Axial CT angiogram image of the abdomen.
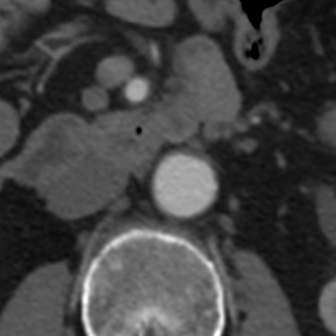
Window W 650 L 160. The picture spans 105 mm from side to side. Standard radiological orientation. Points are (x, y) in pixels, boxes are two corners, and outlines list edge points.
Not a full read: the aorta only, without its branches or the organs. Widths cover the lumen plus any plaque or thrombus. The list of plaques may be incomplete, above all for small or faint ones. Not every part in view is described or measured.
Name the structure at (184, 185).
Contrast-filled lumen of the abdominal aorta.
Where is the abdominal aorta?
(154, 156)-(214, 215).
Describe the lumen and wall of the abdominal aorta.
Contrast-filled lumen: near 260 HU.
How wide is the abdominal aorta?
19 x 19 mm.
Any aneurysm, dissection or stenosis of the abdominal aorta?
Single lumen, without aneurysm or stenosis.